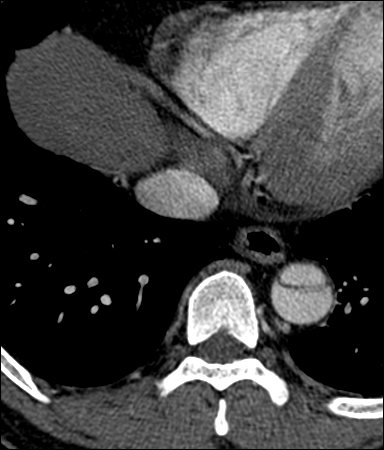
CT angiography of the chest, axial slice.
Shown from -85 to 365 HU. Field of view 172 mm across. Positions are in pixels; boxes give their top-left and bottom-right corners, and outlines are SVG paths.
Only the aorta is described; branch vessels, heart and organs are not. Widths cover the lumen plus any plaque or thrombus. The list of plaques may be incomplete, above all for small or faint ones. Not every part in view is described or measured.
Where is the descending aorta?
x1=272 y1=264 x2=332 y2=323.
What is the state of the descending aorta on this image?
Dissected, with a true and a false lumen.
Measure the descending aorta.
27 x 26 mm.
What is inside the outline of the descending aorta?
True lumen: (x=303, y=275), along the anterior wall, near 200 HU. False lumen: outline M273 285L293 288L296 291L302 288L306 292L307 288H318L320 291L326 288L330 290L332 302L317 320L308 323L287 320L275 308L272 298Z, along the posterior wall, near 210 HU.